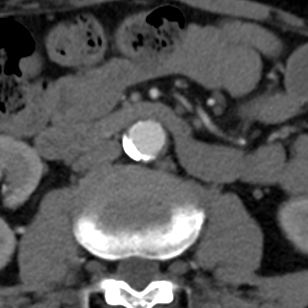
CT angiography of the abdomen, axial slice.
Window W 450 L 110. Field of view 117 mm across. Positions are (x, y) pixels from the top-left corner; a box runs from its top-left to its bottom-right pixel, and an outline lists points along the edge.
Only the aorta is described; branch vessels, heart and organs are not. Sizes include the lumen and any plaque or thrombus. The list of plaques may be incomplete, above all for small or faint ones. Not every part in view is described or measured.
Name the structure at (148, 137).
Patent lumen of the abdominal aorta.
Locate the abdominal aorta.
(122, 121)-(164, 160).
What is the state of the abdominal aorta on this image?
No aneurysm, dissection or stenosis.
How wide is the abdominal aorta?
17 x 15 mm.
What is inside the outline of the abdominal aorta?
Patent lumen: outline (140, 121) (155, 121) (164, 132) (164, 144) (153, 158) (147, 153) (143, 154) (130, 137), about 200 HU. Calcified plaque: (135, 155), on the right posterior side.